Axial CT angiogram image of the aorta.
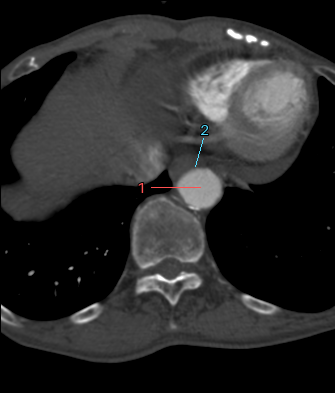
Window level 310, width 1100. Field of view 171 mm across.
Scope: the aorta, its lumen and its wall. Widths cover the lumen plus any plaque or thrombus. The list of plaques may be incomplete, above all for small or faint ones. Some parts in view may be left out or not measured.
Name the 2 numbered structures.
1. Contrast-filled lumen of the aorta.
2. Non-calcified wall material in the aorta.
No aneurysm, dissection or stenosis here. Atherosclerosis, with non-calcified plaque or thrombus.